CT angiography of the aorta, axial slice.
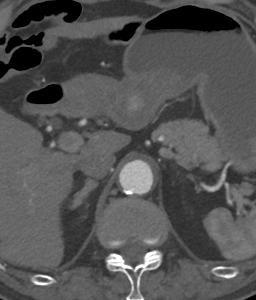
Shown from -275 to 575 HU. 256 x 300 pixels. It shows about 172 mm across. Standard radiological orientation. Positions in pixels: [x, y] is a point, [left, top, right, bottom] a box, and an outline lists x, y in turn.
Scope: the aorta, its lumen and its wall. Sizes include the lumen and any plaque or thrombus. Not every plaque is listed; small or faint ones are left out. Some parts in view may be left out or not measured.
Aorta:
Aorta [120, 161, 151, 194]: not aneurysmal, dissected or narrowed, about 22 mm across. Wall calcification: [128, 192], on the right posterior side.
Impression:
No aneurysm, dissection or stenosis here. Atherosclerosis, with aortic wall calcification.